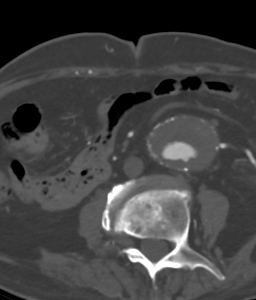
Axial CT angiography image of the abdomen.
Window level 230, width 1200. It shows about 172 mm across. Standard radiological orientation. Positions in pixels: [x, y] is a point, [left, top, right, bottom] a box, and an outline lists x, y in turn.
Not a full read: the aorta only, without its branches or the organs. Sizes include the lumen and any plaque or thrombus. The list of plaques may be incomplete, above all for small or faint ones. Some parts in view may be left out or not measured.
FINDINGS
Abdominal aorta [148, 115, 217, 170]: aneurysmal dilatation, about 37 mm wide, cut at a slant. Contrast-filled lumen: [178, 151], on the right posterior side, near 440 HU. Non-calcified plaque or thrombus: outline [179, 117, 203, 119, 208, 122, 216, 132, 216, 152, 212, 159, 202, 167, 191, 169, 188, 166, 168, 166, 165, 165, 163, 161, 159, 161, 157, 155, 152, 151, 151, 135, 155, 129, 159, 128, 165, 121].
IMPRESSION
Aneurysm of the abdominal aorta. Non-calcified plaque or thrombus.